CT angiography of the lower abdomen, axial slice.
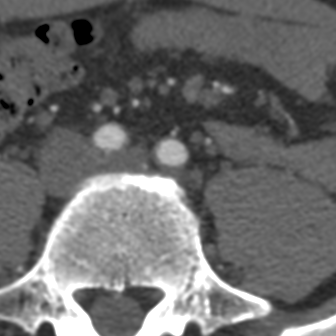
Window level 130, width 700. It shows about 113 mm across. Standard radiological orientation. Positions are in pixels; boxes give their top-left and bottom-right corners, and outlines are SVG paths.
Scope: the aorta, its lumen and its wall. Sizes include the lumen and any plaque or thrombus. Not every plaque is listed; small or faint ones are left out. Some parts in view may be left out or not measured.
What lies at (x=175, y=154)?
Lumen of the left iliac artery.
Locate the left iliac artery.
x1=164 y1=142 x2=185 y2=165.
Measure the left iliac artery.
Short axis about 7 mm (oblique cut).
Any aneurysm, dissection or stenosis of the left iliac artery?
Not aneurysmal, dissected or narrowed.
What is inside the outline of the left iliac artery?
Lumen: near 270 HU.